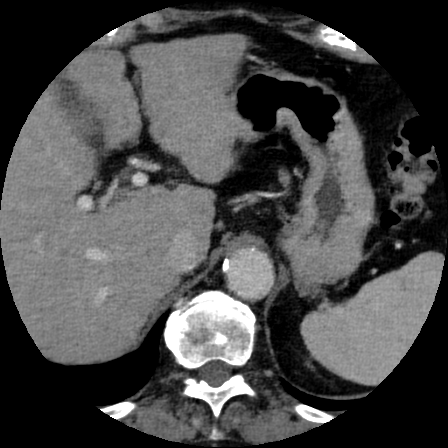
CT of the aorta, axial slice.
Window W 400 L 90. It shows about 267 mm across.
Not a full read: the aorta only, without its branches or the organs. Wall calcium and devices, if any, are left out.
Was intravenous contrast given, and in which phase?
Venous phase. Attenuation in the aorta is near 150 HU.